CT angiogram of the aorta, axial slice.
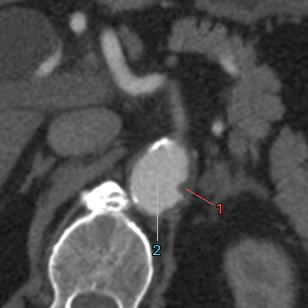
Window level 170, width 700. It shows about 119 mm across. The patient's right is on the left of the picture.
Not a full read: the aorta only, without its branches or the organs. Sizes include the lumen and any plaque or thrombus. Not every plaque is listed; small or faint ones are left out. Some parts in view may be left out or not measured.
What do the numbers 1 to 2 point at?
1. Non-calcified plaque or thrombus in the aorta.
2. Patent lumen of the aorta.
Mild dilatation of the aorta. Calcified plaque and non-calcified plaque or thrombus.